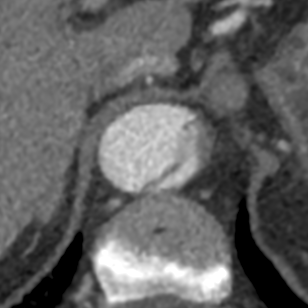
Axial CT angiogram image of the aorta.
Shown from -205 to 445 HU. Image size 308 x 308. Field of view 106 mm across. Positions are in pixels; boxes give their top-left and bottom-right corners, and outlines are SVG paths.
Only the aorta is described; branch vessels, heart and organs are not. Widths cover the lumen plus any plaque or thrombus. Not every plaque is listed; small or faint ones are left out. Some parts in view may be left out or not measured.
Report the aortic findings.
[{"segment": "aorta", "location": "outline M155 99H175L193 109L206 126L208 153L202 166L180 184H145L137 190H127L102 166V139L126 113Z", "finding": "dissection, with two lumens", "size": "about 30 mm wide, cut at a slant", "true lumen": "outline M191 155L195 156V169L181 182L163 186L162 182L179 171Z, on the left posterior side", "false lumen": "outline M145 105L184 109L190 119L181 125L183 135L175 150V160L159 176L147 180L137 190H127L102 166V139L126 113Z, along the right wall, about 280 HU", "non-calcified wall material": "(x=200, y=144), on the left side"}]